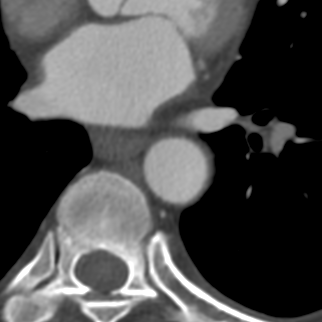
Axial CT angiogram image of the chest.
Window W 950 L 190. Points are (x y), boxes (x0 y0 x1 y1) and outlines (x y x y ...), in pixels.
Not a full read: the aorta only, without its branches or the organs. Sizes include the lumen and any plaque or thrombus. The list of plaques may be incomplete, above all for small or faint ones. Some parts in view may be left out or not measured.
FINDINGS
Descending thoracic aorta outline (164 139 184 139 193 144 205 160 203 182 187 200 167 200 149 184 144 165 151 149): not aneurysmal, dissected or narrowed.
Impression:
No aneurysm, dissection or stenosis here.